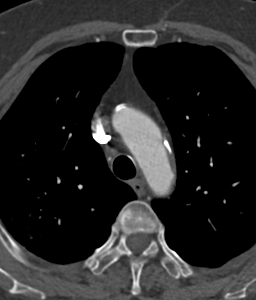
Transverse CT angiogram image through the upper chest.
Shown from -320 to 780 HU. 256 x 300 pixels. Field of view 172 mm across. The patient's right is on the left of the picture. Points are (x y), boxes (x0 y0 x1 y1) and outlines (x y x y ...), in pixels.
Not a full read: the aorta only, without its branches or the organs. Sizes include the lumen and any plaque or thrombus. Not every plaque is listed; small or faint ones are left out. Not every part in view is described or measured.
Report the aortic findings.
[{"segment": "aortic arch", "location": "outline (124 102 132 103 137 106 158 127 161 134 167 139 170 149 174 154 173 165 175 176 170 191 165 195 157 195 151 190 145 182 133 154 120 134 111 124 110 116 112 110 118 104)", "finding": "single lumen, without aneurysm or stenosis", "size": "cut lengthwise, about 24 mm wide", "non-calcified plaque or thrombus": "(131 105); outline (171 152 174 154 174 173 171 169 167 155)", "calcified plaque": "(118 108); (166 143)"}]